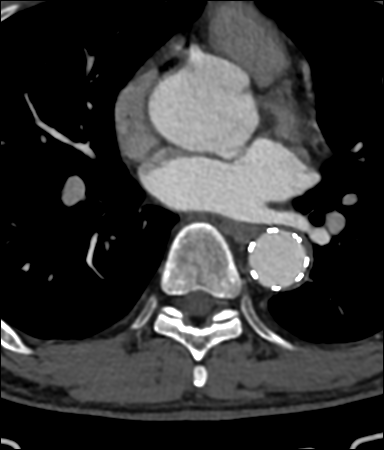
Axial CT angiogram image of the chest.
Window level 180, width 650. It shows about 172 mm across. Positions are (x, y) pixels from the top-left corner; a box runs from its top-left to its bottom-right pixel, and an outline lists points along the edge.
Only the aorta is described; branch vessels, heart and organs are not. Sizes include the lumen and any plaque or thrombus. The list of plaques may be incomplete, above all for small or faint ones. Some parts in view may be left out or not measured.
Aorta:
Proximal ascending aorta (149, 71)-(257, 155): borderline in width, below aneurysm size; no dissection or stenosis, short axis about 38 mm (oblique cut).
Descending thoracic aorta (249, 231)-(303, 285): not aneurysmal, dissected or narrowed, diameter about 24 mm. Lumen: about 290 HU. Bright stent struts ring the lumen.
Summary:
Borderline calibre of the proximal ascending aorta.